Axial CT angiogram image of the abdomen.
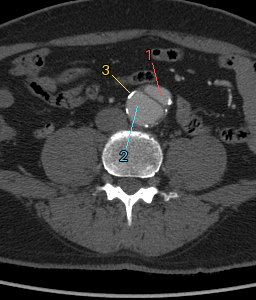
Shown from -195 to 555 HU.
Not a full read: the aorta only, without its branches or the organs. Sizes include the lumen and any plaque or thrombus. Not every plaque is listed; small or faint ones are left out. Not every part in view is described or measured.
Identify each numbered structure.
1. True lumen of the abdominal aorta.
2. False lumen of the abdominal aorta.
3. Wall calcification in the abdominal aorta.
Dissection of the abdominal aorta. Calcified plaque.